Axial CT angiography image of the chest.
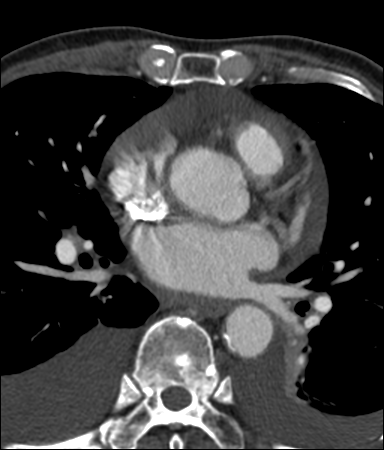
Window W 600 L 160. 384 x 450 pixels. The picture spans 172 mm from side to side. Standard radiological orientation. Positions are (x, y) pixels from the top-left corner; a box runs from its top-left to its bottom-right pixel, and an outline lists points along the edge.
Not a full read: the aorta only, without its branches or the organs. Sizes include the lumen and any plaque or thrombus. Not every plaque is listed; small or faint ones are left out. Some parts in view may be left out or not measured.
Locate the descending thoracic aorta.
(224, 306)-(270, 354).
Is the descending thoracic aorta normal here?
Single lumen, without aneurysm or stenosis.
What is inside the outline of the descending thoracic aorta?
Patent lumen: near 250 HU. Wall calcification: (226, 336), along the right posterior wall.
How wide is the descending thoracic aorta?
Measuring 23 by 21 mm.